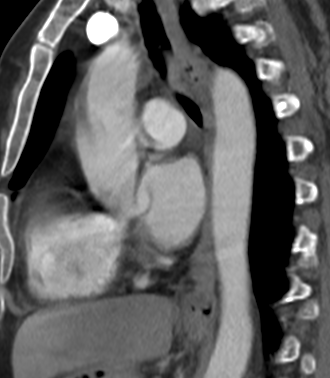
Oblique sagittal (candy-cane) CT angiography reformat of the thoracic aorta.
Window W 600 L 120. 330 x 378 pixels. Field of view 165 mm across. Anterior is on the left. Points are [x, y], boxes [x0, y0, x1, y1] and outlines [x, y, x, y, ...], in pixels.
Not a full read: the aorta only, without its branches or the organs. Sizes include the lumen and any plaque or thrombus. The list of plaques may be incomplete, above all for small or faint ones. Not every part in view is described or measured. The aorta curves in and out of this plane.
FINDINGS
Ascending aorta [87, 39, 137, 158]: single lumen, without aneurysm or stenosis, up to about 22 mm wide on this picture.
Aorta from the descending thoracic part to the diaphragm [205, 71, 253, 377]: not aneurysmal, dissected or narrowed, up to about 18 mm wide on this picture.
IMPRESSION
No aneurysm, dissection or stenosis here.